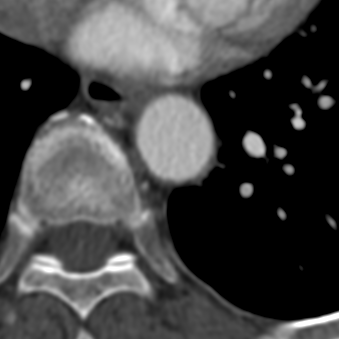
Axial CT angiogram image of the chest.
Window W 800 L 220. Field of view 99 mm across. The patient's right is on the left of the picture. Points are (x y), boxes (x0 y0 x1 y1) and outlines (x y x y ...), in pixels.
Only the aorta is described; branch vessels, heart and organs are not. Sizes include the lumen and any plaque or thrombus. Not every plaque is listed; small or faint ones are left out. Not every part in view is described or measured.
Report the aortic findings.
[{"segment": "descending aorta", "location": "(138 95 211 180)", "finding": "not aneurysmal, dissected or narrowed", "size": "about 22 mm wide, cut at a slant", "contrast-filled lumen": "about 370 HU"}]